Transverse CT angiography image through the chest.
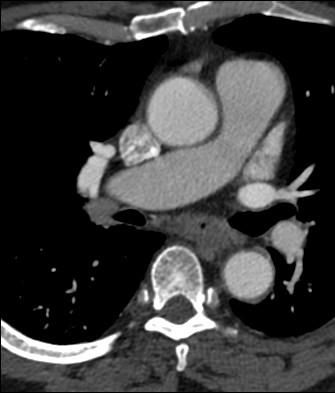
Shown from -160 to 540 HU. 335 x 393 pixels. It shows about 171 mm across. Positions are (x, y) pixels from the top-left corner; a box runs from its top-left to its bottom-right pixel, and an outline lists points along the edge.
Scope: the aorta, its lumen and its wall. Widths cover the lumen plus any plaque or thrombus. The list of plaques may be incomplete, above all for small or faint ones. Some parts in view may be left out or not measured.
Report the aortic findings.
Proximal ascending aorta: (149, 79)-(215, 143)
- finding: no aneurysm, dissection or stenosis
- size: about 34 mm across
- lumen: about 310 HU
Descending thoracic aorta: (225, 253)-(270, 296)
- finding: no aneurysm, dissection or stenosis
- size: diameter about 23 mm